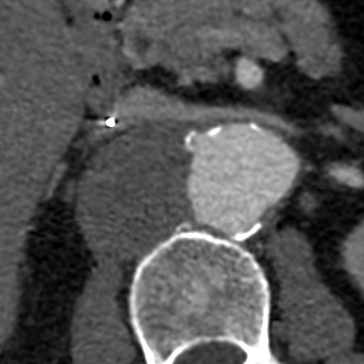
CT angiography of the abdomen, axial slice.
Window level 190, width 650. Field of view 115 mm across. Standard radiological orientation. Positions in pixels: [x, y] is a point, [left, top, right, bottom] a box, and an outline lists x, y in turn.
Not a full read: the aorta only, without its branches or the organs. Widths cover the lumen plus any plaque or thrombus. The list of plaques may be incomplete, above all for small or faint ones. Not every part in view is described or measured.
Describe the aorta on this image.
Abdominal aorta: outline [154, 123, 181, 123, 198, 132, 218, 125, 264, 123, 290, 149, 297, 160, 297, 170, 290, 186, 263, 208, 258, 220, 245, 233, 226, 233, 219, 228, 180, 230, 139, 258, 103, 256, 75, 228, 75, 189, 120, 136]
- finding: aneurysmal dilatation
- size: long axis about 74 mm
- patent lumen: [237, 178]
- non-calcified plaque or thrombus: outline [154, 123, 181, 123, 193, 129, 188, 139, 193, 158, 192, 173, 186, 183, 188, 196, 195, 218, 210, 225, 210, 229, 195, 230, 183, 222, 171, 230, 171, 237, 139, 258, 103, 256, 75, 228, 75, 189, 92, 168, 103, 162, 105, 153, 120, 136], near 60 HU
- calcified plaque: [215, 131]; [253, 126]